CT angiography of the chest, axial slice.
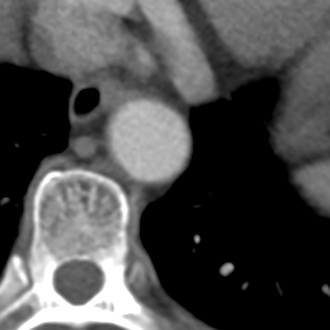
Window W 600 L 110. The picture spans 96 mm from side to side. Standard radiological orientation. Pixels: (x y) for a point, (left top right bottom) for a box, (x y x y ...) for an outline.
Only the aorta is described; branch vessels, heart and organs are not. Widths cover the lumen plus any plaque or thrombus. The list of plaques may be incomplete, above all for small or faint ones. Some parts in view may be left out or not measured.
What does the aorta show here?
Descending thoracic aorta (113 103 184 178): unremarkable, diameter about 22 mm.